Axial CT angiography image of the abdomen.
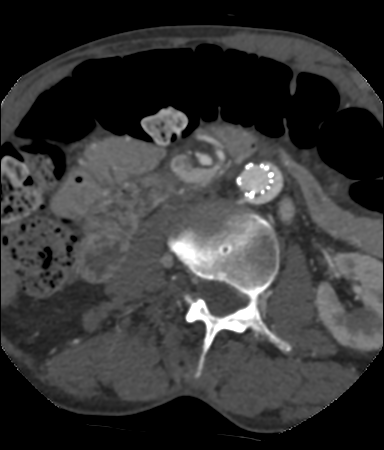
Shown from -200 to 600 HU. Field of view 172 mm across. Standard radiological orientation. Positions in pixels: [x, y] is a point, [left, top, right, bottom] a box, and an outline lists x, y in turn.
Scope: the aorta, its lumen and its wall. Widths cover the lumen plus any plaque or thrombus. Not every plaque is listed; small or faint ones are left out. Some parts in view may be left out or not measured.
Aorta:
Abdominal aorta [237, 164, 281, 201]: dissection, 20 x 17 mm. True lumen: [255, 177], on the right anterior side. False lumen: [266, 197], on the posterior side; [277, 182], along the left wall. A ring of very dense spots lines the wall, from a stent or heavy calcification.
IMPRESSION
Dissection of the abdominal aorta.